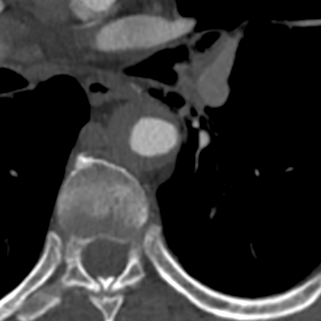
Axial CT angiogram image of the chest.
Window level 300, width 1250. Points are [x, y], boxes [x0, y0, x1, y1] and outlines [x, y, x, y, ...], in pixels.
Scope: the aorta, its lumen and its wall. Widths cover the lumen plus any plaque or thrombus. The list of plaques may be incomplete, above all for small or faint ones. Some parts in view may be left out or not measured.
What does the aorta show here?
Descending thoracic aorta: [115, 104, 176, 165]
- finding: dissected, with a true and a false lumen
- true lumen: outline [141, 118, 159, 118, 172, 125, 176, 130, 176, 144, 164, 154, 139, 154, 131, 147, 131, 130], on the left side, about 520 HU
- false lumen: [125, 123], on the right side, about 60 HU